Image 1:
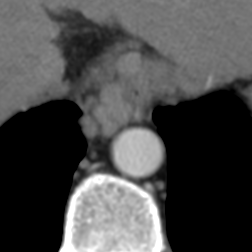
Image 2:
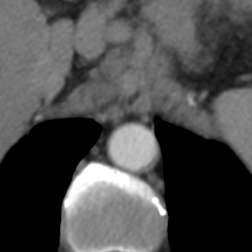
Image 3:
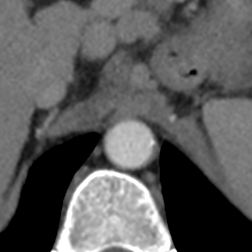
Axial CT angiography series of the aorta from top to bottom.
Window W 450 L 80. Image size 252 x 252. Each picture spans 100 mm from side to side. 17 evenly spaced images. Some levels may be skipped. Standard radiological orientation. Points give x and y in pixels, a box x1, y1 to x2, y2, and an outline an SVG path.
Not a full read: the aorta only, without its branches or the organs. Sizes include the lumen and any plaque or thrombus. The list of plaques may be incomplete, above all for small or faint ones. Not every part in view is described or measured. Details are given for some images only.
Image 2. Aorta outline M131 125L147 130L155 139V157L144 170H132L121 165L110 153L113 136L120 129Z: not aneurysmal, dissected or narrowed, 19 x 18 mm.
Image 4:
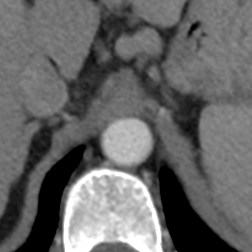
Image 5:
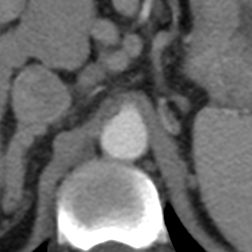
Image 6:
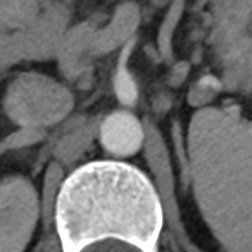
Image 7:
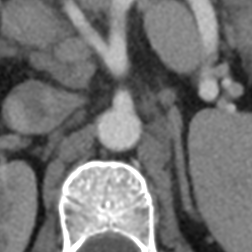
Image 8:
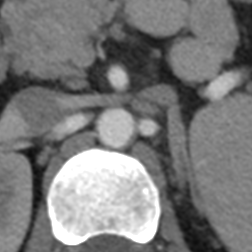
Image 4. Aorta outline M117 120H137L148 132V149L137 160L117 161L107 153L105 132Z: single lumen, without aneurysm or stenosis, about 17 mm across.
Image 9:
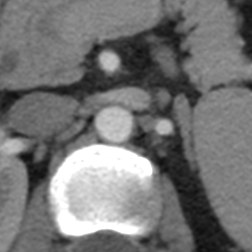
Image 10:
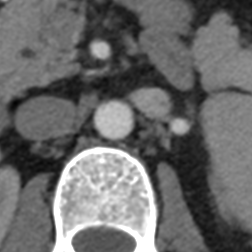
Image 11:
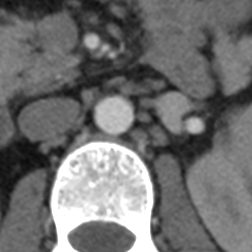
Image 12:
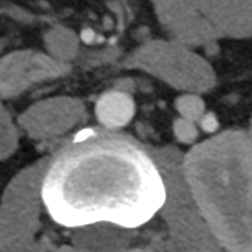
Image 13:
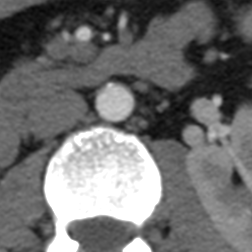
Image 13. Abdominal aorta outline M109 86H119L131 97V109L121 119H108L98 109V97Z: no aneurysm, dissection or stenosis, measuring 14 by 13 mm.
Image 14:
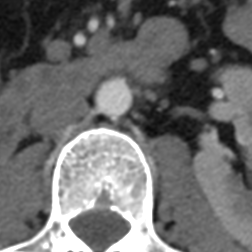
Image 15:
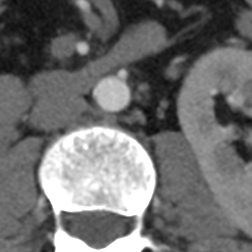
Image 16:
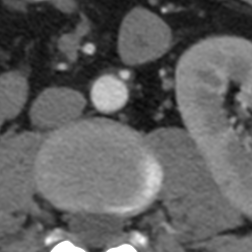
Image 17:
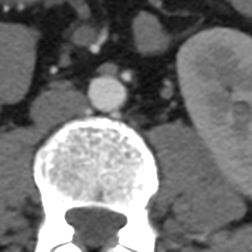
Image 15. Abdominal aorta outline M107 78H116L128 89V100L117 109L103 107L95 97V88Z: single lumen, without aneurysm or stenosis, measuring 14 by 12 mm.
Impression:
No aneurysm, dissection or stenosis on these images. Atherosclerosis, with non-calcified plaque or thrombus.